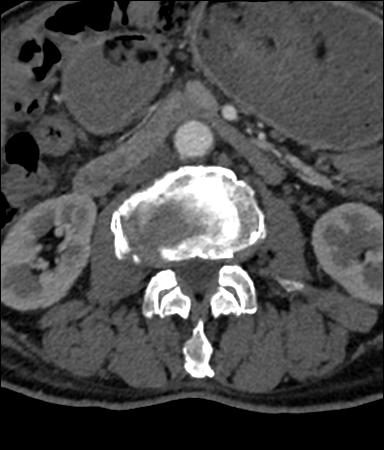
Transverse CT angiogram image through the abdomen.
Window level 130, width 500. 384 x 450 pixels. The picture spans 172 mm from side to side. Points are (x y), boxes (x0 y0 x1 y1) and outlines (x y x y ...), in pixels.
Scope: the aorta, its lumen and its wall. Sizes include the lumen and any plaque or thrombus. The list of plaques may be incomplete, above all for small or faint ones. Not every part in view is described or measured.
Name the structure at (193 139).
Lumen of the abdominal aorta.
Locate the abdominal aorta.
(176 122 210 155).
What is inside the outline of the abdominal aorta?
Lumen: about 210 HU.
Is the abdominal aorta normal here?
No aneurysm, dissection or stenosis.
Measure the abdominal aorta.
Measuring 17 by 15 mm.